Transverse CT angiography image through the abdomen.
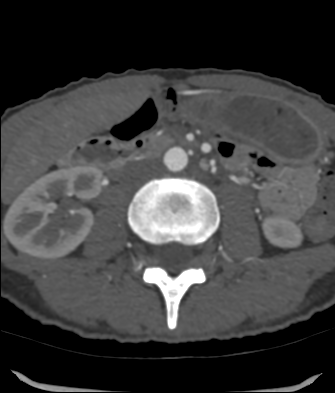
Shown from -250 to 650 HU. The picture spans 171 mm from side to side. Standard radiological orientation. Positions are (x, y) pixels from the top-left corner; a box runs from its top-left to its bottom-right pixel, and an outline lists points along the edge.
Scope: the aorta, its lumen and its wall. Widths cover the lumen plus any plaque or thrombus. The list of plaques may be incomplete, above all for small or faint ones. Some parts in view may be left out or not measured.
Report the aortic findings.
Abdominal aorta (165, 148)-(186, 171): normal, 12 x 11 mm.